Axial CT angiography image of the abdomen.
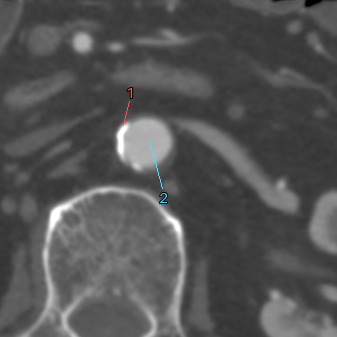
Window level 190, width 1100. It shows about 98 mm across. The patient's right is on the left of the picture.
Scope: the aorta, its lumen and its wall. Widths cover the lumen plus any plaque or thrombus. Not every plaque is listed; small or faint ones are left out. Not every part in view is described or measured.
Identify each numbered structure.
1. Calcified plaque in the abdominal aorta.
2. Patent lumen of the abdominal aorta.
No aneurysm, dissection or stenosis here. Atherosclerosis, with calcified plaque.